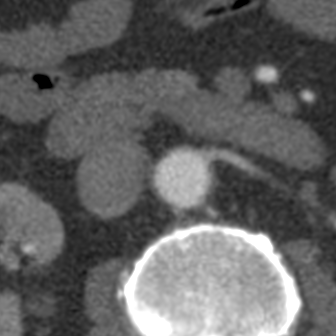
Transverse CT angiogram image through the abdomen.
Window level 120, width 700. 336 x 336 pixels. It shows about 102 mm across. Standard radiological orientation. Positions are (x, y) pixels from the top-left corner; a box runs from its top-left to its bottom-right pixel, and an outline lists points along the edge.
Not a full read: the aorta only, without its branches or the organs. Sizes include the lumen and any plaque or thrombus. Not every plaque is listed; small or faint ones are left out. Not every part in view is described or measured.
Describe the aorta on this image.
Abdominal aorta (155, 150)-(214, 207): single lumen, without aneurysm or stenosis, 18 x 17 mm.